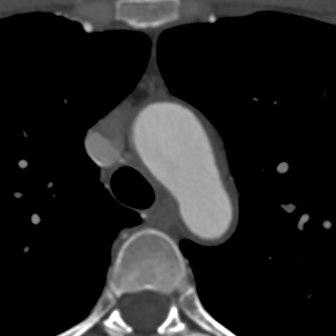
CT angiogram of the upper chest, axial slice.
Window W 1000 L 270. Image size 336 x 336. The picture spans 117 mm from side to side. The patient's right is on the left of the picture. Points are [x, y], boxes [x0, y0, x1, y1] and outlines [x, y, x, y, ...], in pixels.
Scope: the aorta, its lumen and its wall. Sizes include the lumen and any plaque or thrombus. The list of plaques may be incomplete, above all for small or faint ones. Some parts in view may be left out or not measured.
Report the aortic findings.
Aortic arch: outline [155, 103, 175, 103, 189, 110, 207, 137, 213, 163, 230, 203, 228, 226, 216, 238, 203, 238, 185, 224, 176, 197, 143, 163, 133, 143, 133, 125, 139, 113]
- finding: single lumen, without aneurysm or stenosis
- size: cut lengthwise, about 23 mm wide
- lumen: about 410 HU